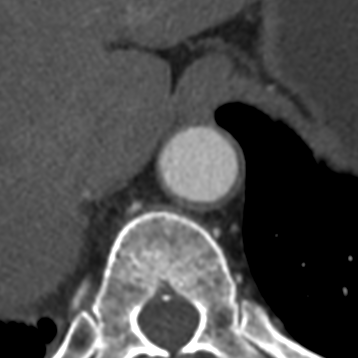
Axial CT angiogram image of the aorta.
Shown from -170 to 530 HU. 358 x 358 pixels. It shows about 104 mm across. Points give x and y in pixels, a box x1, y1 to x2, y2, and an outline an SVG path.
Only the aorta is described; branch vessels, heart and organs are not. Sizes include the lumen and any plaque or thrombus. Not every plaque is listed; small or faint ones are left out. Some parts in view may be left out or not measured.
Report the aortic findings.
Aorta: x1=160 y1=127 x2=242 y2=207
- finding: no aneurysm, dissection or stenosis
- size: about 24 mm across
- patent lumen: about 300 HU